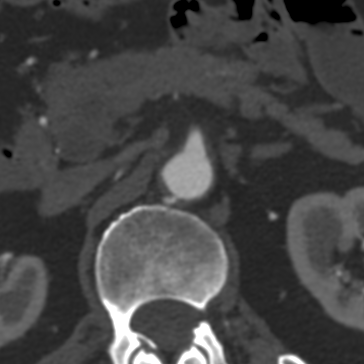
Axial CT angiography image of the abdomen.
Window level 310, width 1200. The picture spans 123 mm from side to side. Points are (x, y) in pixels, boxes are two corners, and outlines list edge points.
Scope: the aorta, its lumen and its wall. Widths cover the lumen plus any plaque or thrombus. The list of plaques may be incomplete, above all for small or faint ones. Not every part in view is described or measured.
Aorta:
Abdominal aorta (158, 151)-(211, 198): not aneurysmal, dissected or narrowed, 18 x 16 mm.
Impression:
No aneurysm, dissection or stenosis here.